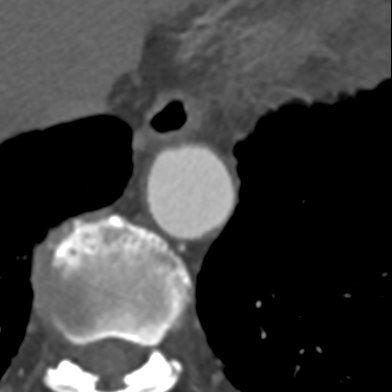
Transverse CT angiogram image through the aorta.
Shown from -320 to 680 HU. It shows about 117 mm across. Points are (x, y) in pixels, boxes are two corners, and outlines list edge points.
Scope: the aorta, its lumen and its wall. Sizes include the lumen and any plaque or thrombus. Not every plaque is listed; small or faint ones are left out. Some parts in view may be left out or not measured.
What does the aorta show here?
Aorta outline (182, 147) (209, 150) (223, 164) (232, 187) (232, 206) (225, 218) (200, 236) (177, 236) (164, 230) (147, 200) (147, 184) (156, 160) (163, 152): single lumen, without aneurysm or stenosis, about 26 mm across. Lumen: near 390 HU.